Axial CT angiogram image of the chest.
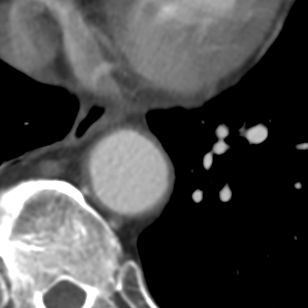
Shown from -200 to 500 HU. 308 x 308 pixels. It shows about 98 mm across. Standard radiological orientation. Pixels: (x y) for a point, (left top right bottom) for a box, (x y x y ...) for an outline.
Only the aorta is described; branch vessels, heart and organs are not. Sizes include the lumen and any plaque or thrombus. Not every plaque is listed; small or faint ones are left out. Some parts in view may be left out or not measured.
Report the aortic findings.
Descending thoracic aorta (86 130 167 216): no aneurysm, dissection or stenosis, 28 x 26 mm.